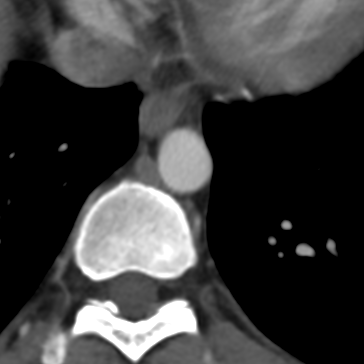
Axial CT angiography image of the chest.
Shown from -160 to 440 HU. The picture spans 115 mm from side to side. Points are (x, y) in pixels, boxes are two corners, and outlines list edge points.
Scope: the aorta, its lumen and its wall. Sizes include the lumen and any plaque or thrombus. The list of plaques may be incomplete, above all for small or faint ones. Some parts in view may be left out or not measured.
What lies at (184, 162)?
Lumen of the descending aorta.
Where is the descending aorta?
(160, 131)-(210, 189).
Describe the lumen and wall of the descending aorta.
Lumen: about 250 HU.
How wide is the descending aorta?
Measuring 19 by 16 mm.
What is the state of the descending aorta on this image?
Unremarkable.